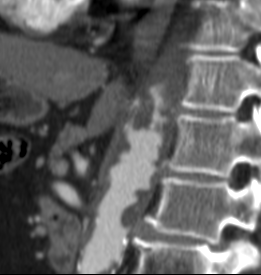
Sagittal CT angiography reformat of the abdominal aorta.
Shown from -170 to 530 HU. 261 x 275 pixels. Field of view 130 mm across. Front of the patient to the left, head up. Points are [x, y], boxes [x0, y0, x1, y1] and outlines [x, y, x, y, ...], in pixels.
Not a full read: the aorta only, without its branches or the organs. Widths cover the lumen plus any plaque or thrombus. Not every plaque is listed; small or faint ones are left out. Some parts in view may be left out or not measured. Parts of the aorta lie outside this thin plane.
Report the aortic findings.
Aorta from the diaphragm to the abdominal part: outline [175, 43, 183, 48, 175, 55, 180, 84, 169, 111, 176, 124, 151, 196, 137, 198, 147, 201, 113, 272, 75, 273, 102, 199, 102, 168, 120, 141, 120, 123]
- finding: no dissection or stenosis seen; the true width is hard to judge on this cut
- size: up to about 25 mm wide on this picture
- lumen: outline [152, 85, 162, 86, 159, 112, 167, 118, 156, 128, 163, 131, 156, 171, 149, 188, 137, 189, 137, 201, 121, 213, 129, 230, 119, 235, 112, 264, 105, 272, 79, 273, 110, 185, 109, 170, 130, 149, 126, 126, 131, 121, 139, 130, 152, 121], about 310 HU
- non-calcified wall material: [103, 183]; [129, 216]; [169, 78]
- calcified plaque: [124, 241]